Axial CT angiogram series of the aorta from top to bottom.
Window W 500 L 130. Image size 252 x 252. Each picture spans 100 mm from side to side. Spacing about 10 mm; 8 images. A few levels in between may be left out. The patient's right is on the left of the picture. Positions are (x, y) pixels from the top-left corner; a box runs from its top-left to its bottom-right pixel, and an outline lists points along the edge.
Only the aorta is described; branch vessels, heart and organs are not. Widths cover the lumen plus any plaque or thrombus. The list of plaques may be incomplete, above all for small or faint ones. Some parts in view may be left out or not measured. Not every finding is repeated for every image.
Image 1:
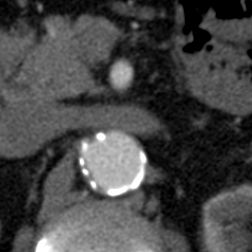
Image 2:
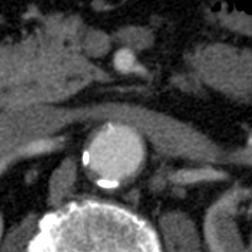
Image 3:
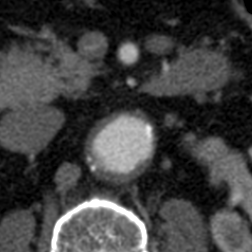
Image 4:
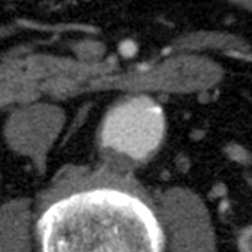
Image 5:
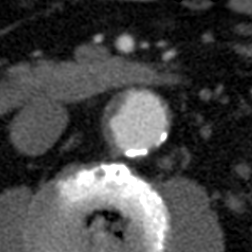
Image 1. Abdominal aorta (79, 131)-(147, 196): mildly dilated, 29 x 24 mm. Patent lumen: (115, 163). Wall calcification: (85, 171), along the right wall; (101, 136), along the anterior wall; (114, 192), along the left posterior wall.
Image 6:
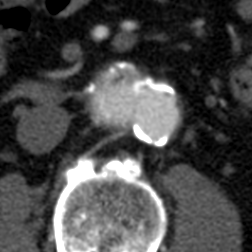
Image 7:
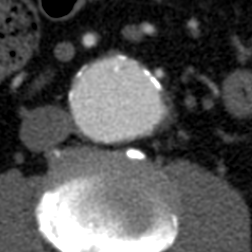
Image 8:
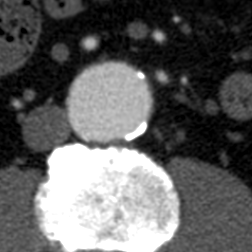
Image 8. Abdominal aorta (69, 62)-(150, 142): aneurysmal dilatation, about 33 mm across. Wall calcification: (141, 75), on the left anterior side; (142, 128), on the left posterior side.
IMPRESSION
Aneurysm of the abdominal aorta, seen from images 6 to 8, widest on image 7 (short axis about 34 mm). Calcified plaque and non-calcified plaque or thrombus.